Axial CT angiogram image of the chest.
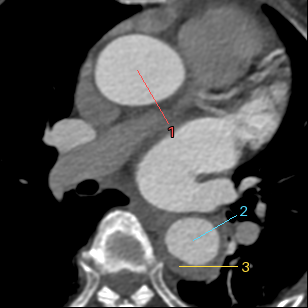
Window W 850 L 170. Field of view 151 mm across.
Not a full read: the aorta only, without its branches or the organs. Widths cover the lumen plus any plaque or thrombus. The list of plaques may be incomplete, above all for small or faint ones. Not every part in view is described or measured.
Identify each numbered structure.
1. Contrast-filled lumen of the ascending aorta.
2. Contrast-filled lumen of the descending thoracic aorta.
3. Non-calcified wall material in the descending thoracic aorta.
Borderline calibre of the ascending aorta. Atherosclerosis, with non-calcified plaque or thrombus.